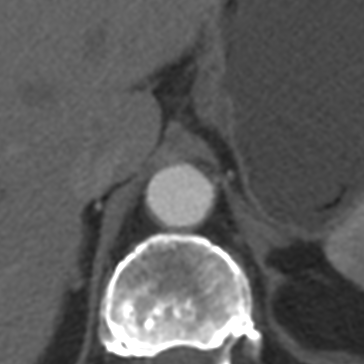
Axial CT angiography image of the aorta.
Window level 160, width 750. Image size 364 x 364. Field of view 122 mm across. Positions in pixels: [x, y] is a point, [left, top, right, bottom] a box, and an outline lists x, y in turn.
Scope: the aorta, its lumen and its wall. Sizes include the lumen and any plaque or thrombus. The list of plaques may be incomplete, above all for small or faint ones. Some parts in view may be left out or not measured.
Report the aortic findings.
Aorta [149, 166, 210, 225]: single lumen, without aneurysm or stenosis, about 21 mm across. Contrast-filled lumen: about 280 HU.